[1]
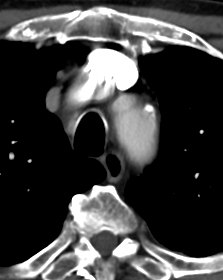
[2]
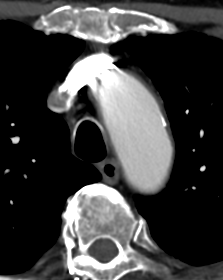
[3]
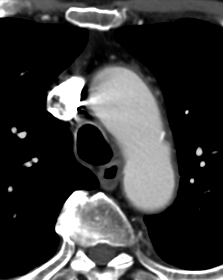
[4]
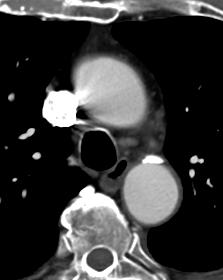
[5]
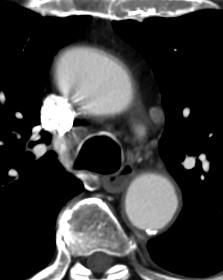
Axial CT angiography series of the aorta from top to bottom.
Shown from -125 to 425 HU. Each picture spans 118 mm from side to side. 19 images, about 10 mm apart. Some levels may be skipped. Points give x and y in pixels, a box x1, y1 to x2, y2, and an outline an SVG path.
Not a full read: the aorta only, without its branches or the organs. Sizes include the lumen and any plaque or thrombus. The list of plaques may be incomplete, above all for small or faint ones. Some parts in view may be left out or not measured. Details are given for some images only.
Image 1. Aortic arch x1=113 y1=95 x2=159 y2=165: no aneurysm, dissection or stenosis, short axis about 25 mm (oblique cut). Patent lumen: (x=136, y=130). Non-calcified wall material: (x=125, y=153), on the right posterior side; (x=151, y=159), on the left posterior side. Wall calcification: (x=148, y=108), along the left anterior wall.
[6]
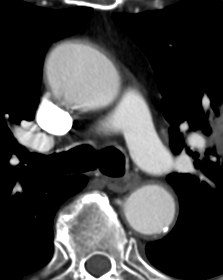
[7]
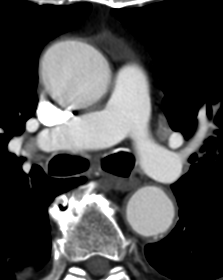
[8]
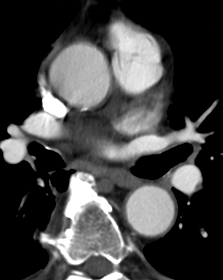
Image 6. Ascending aorta x1=45 y1=41 x2=119 y2=110: borderline in width, below aneurysm size; no dissection or stenosis, short axis about 35 mm (oblique cut). Descending thoracic aorta x1=122 y1=181 x2=178 y2=240: wider than usual, measuring 32 by 30 mm. Patent lumen: (x=150, y=209). Non-calcified wall material: (x=145, y=237), on the posterior side. Wall calcification: (x=165, y=229), on the left posterior side.
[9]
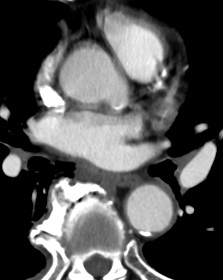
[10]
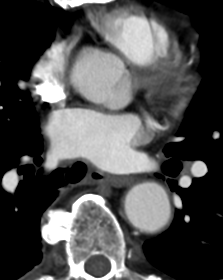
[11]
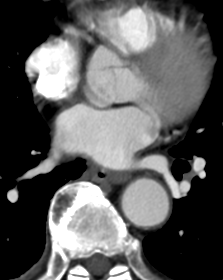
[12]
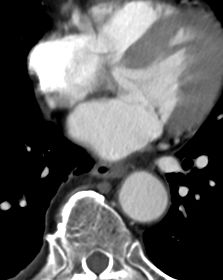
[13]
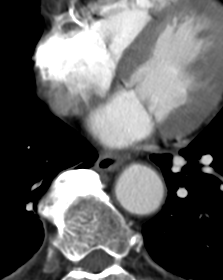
Image 13. Descending thoracic aorta x1=115 y1=164 x2=163 y2=213: not aneurysmal, dissected or narrowed, 27 x 25 mm.
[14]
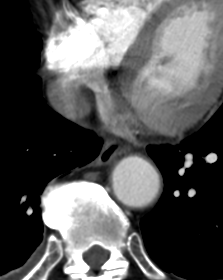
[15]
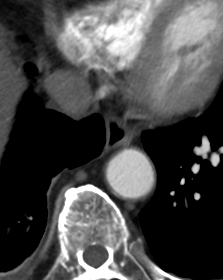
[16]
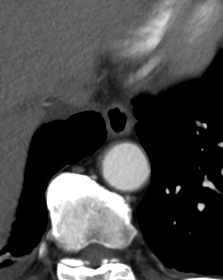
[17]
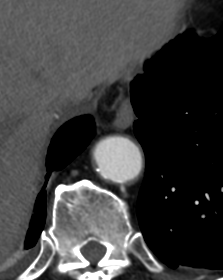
Image 14. Descending thoracic aorta x1=111 y1=156 x2=159 y2=206: no aneurysm, dissection or stenosis, measuring 27 by 25 mm.
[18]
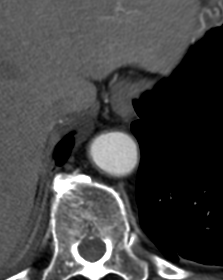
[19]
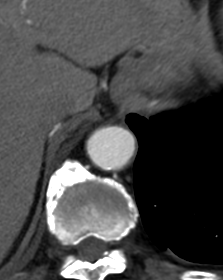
Image 18. Aorta x1=89 y1=129 x2=140 y2=176: single lumen, without aneurysm or stenosis, diameter about 26 mm.
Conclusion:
Mild dilatation of the descending thoracic aorta, seen from images 4 to 6. Borderline calibre of the ascending aorta, seen from images 6 to 7. No dissection or stenosis on these images. Atherosclerosis, with calcified and non-calcified wall material.